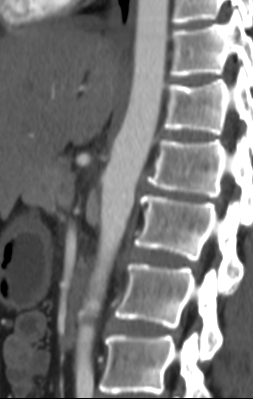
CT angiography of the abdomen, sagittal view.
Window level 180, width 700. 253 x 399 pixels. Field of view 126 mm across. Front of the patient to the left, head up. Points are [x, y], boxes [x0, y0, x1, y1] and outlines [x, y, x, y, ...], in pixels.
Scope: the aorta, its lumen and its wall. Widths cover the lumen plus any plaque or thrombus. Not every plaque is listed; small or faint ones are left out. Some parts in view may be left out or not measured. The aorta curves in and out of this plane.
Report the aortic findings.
Aorta from the descending thoracic part to the abdominal part outline [139, 0, 167, 0, 162, 87, 151, 141, 134, 185, 133, 203, 108, 264, 101, 264, 102, 177, 111, 161, 114, 142, 123, 126, 131, 99, 135, 74]: normal, up to about 17 mm wide on this picture.